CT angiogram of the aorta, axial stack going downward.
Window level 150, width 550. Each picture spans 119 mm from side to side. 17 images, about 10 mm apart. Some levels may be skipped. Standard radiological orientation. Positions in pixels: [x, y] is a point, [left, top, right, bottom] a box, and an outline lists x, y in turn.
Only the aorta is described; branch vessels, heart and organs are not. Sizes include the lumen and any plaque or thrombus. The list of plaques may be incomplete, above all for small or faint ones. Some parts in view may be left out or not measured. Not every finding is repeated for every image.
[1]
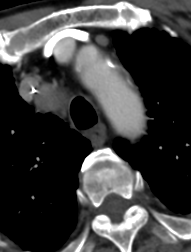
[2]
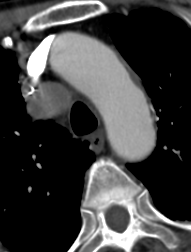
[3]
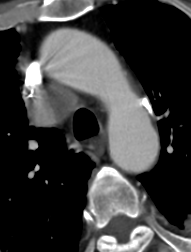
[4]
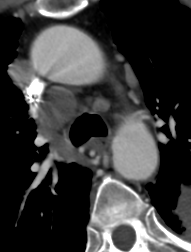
Image 1. Aortic arch outline [87, 46, 92, 46, 103, 60, 109, 60, 116, 68, 117, 74, 137, 96, 142, 111, 141, 128, 138, 131, 134, 133, 119, 131, 94, 90, 84, 82, 81, 73, 77, 69, 77, 58, 80, 51]: single lumen, without aneurysm or stenosis, cut lengthwise, about 21 mm wide. Calcified plaque: [110, 64].
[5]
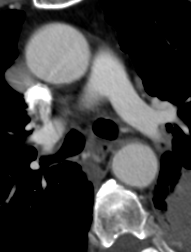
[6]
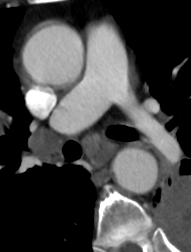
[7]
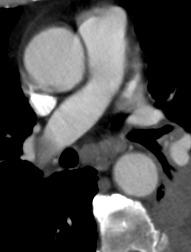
Image 7. Ascending aorta [24, 28, 84, 90]: slightly wide (borderline), with no dissection or stenosis, diameter about 39 mm. Descending aorta [113, 155, 156, 195]: no aneurysm, dissection or stenosis, diameter about 27 mm. Non-calcified wall material: [119, 189], on the right posterior side.
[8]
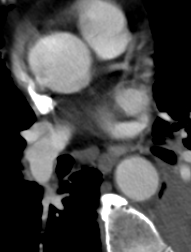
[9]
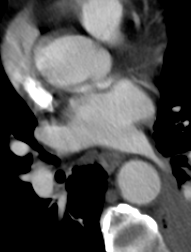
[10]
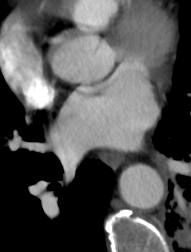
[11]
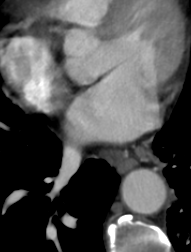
Image 9. Descending aorta [113, 161, 159, 202]: single lumen, without aneurysm or stenosis, about 28 mm across. Non-calcified wall material: [117, 186], along the right wall.
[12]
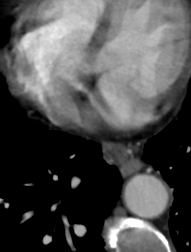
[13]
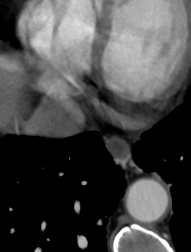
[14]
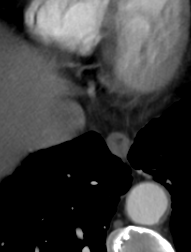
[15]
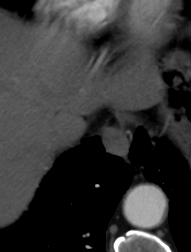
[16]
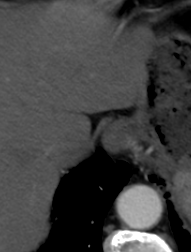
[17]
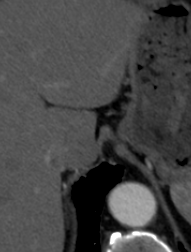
Image 12. Descending aorta [126, 175, 166, 216]: not aneurysmal, dissected or narrowed, measuring 27 by 25 mm.
IMPRESSION
Mild dilatation of the ascending aorta, seen on image 8. No dissection or stenosis on these images. Atherosclerosis, with calcified plaque and non-calcified plaque or thrombus.